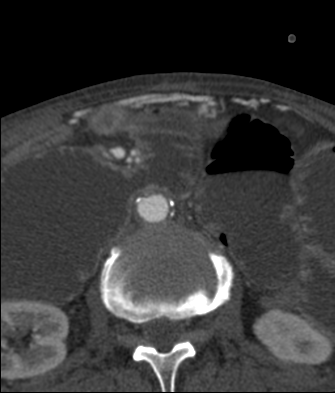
Axial CT angiography image of the abdomen.
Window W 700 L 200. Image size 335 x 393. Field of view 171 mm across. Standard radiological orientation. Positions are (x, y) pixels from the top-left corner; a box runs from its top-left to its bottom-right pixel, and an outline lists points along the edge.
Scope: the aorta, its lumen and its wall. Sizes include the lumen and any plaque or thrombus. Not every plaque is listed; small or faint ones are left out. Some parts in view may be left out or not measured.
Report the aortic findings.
Abdominal aorta outline (147, 190) (157, 190) (167, 194) (175, 204) (175, 213) (162, 226) (146, 226) (135, 215) (135, 200): single lumen, without aneurysm or stenosis, about 20 mm across. Lumen: outline (152, 195) (161, 195) (168, 206) (165, 217) (157, 222) (150, 222) (138, 211) (138, 202) (142, 198), near 320 HU. Non-calcified plaque or thrombus: (154, 192), on the anterior side; outline (136, 213) (150, 223) (157, 223) (166, 216) (170, 219) (162, 226) (146, 226) (136, 217), along the posterior wall. Calcified plaque: (171, 203), on the left side.